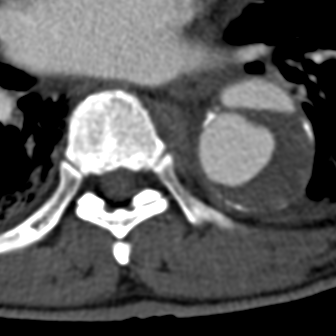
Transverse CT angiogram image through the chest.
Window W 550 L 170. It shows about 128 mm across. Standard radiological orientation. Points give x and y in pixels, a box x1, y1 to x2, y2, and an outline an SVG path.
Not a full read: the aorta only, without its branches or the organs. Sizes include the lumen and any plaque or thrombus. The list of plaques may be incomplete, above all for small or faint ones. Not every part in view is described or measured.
FINDINGS
Descending aorta x1=200 y1=81 x2=315 y2=210: dissected, with a true and a false lumen, about 47 mm across. True lumen: outline M246 81L274 84L290 98L293 110L225 104L221 95L230 86Z, along the anterior wall. False lumen: outline M215 112L237 114L246 123L265 128L271 134L273 148L269 159L244 182L234 185L217 182L202 166L200 137L207 118Z, on the right side, near 250 HU. Non-calcified plaque or thrombus: outline M220 102L250 109H301L305 117L301 134L305 140L315 141V165L308 183L294 199L270 210H252L216 189V183L234 186L250 179L267 164L274 148L272 134L265 127H256L237 113H219Z, along the left posterior wall, near 40 HU.
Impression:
Dissection of the descending aorta.